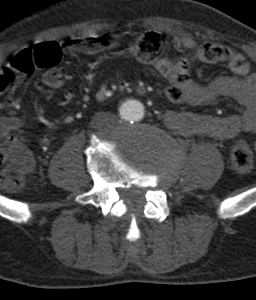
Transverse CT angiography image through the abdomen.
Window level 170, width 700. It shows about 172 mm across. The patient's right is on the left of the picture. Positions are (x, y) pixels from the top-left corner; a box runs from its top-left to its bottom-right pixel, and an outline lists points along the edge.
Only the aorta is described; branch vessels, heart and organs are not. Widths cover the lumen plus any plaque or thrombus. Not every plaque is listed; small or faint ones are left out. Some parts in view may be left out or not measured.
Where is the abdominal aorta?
Outline (129, 98) (138, 100) (144, 109) (142, 118) (133, 124) (124, 122) (118, 113) (120, 104).
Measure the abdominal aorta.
Diameter about 18 mm.
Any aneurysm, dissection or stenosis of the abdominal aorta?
Single lumen, without aneurysm or stenosis.
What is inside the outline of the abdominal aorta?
Patent lumen: (131, 110). Wall calcification: (131, 122), on the posterior side.